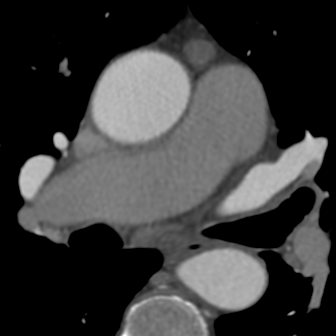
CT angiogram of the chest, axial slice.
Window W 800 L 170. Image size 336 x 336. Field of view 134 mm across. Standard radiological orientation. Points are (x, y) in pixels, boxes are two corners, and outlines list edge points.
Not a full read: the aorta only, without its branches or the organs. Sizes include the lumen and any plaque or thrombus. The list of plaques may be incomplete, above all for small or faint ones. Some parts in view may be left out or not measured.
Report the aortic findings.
Ascending aorta outline (136, 53) (157, 53) (172, 59) (186, 76) (188, 95) (181, 112) (163, 131) (142, 141) (128, 141) (108, 134) (98, 124) (94, 118) (94, 99) (106, 71) (113, 64): borderline calibre; not dissected or narrowed, about 36 mm across.
Descending aorta outline (218, 249) (243, 253) (262, 269) (262, 288) (248, 304) (241, 307) (214, 304) (182, 279) (180, 268) (187, 261): single lumen, without aneurysm or stenosis, about 22 mm wide, cut at a slant.